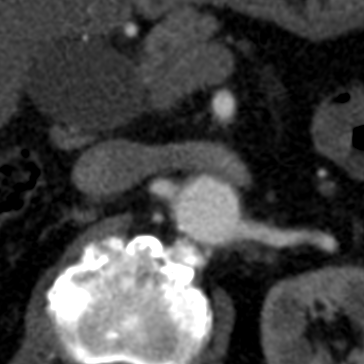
CT angiography of the abdomen, axial slice.
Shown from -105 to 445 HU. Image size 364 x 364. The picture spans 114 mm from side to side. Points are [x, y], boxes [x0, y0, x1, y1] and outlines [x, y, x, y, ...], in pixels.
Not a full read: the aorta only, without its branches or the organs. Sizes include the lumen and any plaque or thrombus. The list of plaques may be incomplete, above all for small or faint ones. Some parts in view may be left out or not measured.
Findings:
Abdominal aorta [177, 177, 242, 242]: not aneurysmal, dissected or narrowed, measuring 22 by 19 mm.
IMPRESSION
No aneurysm, dissection or stenosis here.